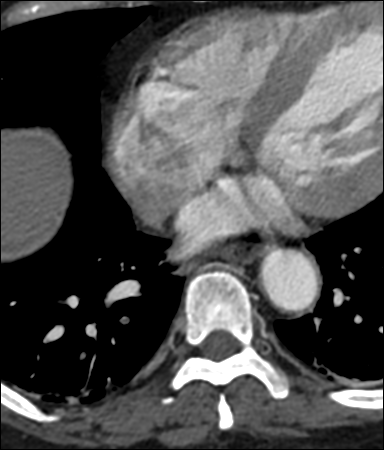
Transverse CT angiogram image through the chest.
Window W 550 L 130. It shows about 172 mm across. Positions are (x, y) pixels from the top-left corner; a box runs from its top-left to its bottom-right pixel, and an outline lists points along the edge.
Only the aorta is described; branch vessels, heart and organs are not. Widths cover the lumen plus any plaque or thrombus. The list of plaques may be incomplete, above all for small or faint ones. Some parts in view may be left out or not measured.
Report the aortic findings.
Descending aorta (263, 249)-(317, 309): no aneurysm, dissection or stenosis, measuring 29 by 23 mm. Contrast-filled lumen: near 280 HU.